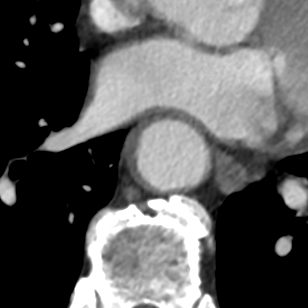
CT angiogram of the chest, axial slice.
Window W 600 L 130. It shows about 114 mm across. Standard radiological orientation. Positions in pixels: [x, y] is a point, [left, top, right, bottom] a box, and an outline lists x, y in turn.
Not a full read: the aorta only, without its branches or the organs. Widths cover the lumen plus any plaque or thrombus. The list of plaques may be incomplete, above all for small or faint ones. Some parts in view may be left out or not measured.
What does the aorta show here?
Descending thoracic aorta [129, 121, 206, 189]: no aneurysm, dissection or stenosis, measuring 29 by 25 mm. Contrast-filled lumen: about 280 HU. Non-calcified plaque or thrombus: outline [140, 129, 144, 131, 137, 151, 137, 169, 134, 170, 129, 160, 129, 145], on the right side.